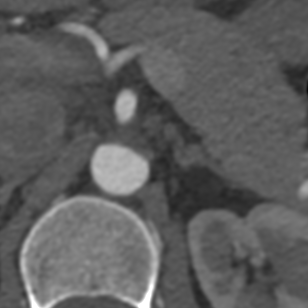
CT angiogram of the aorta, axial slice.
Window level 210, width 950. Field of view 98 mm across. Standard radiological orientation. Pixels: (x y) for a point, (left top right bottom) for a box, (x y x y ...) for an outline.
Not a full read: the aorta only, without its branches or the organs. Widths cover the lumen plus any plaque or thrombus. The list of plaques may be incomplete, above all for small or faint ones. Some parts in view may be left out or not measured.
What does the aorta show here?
Aorta outline (118 128 131 128 144 134 155 152 155 165 149 177 129 195 105 192 95 182 90 168 90 158 101 139): dissected segment, measuring 22 by 20 mm. True lumen: outline (110 143 131 149 149 163 147 179 129 195 105 192 93 178 90 158 99 145), along the right posterior wall. Non-calcified plaque or thrombus: outline (118 128 131 128 144 134 155 152 155 163 150 164 141 154 117 142 101 143 106 134), along the left anterior wall.